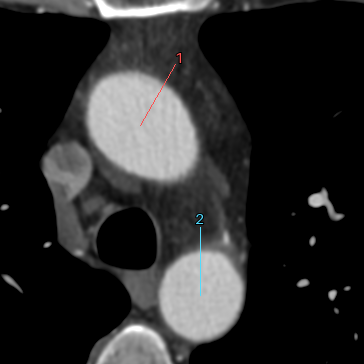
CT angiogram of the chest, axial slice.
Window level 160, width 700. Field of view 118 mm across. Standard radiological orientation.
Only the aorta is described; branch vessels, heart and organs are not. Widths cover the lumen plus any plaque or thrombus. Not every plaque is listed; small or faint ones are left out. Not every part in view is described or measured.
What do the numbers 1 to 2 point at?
1. Lumen of the ascending aorta.
2. Lumen of the descending thoracic aorta.
No aneurysm, dissection or stenosis here.